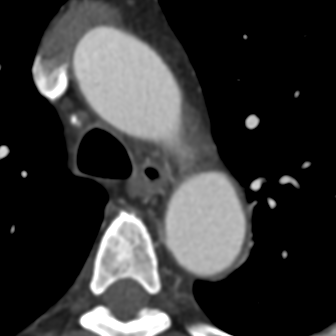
Transverse CT angiography image through the chest.
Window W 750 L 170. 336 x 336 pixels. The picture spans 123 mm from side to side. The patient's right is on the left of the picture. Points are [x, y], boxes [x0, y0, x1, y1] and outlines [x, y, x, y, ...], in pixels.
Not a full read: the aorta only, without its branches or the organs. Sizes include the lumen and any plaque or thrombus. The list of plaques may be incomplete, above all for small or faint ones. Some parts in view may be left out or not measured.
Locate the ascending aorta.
[74, 27, 179, 143].
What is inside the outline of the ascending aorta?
Patent lumen: about 340 HU.
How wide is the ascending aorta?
About 30 mm wide, cut at a slant.
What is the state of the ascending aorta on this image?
Single lumen, without aneurysm or stenosis.
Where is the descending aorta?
[165, 172, 245, 275].
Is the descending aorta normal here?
Single lumen, without aneurysm or stenosis.
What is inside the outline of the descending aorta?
Patent lumen: about 330 HU.
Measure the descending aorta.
Short axis about 29 mm (oblique cut).